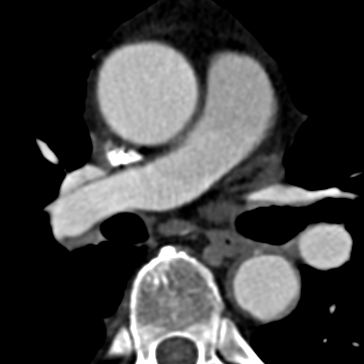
CT angiogram of the chest, axial slice.
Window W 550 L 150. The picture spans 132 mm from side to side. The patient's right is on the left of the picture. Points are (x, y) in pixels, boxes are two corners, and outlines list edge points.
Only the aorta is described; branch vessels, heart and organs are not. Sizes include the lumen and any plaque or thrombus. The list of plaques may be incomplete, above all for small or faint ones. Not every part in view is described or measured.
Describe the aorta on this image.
[{"segment": "ascending aorta", "location": "(98, 45)-(195, 142)", "finding": "borderline calibre; not dissected or narrowed", "size": "36 x 35 mm"},
{"segment": "descending thoracic aorta", "location": "(230, 256)-(297, 319)", "finding": "single lumen, without aneurysm or stenosis", "size": "diameter about 24 mm"}]